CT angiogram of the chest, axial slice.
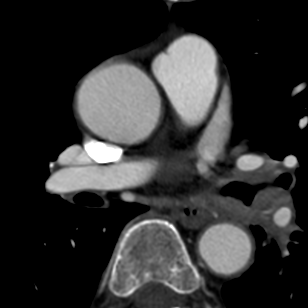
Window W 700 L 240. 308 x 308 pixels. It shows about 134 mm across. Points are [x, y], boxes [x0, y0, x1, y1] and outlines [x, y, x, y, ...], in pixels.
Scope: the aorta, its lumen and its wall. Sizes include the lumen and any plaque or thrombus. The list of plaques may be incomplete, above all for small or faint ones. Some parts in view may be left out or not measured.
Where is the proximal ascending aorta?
[77, 63, 159, 142].
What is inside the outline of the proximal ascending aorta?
Lumen: about 340 HU.
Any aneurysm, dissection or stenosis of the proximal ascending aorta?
Slightly wide (borderline), with no dissection or stenosis.
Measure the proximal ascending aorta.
Measuring 37 by 33 mm.
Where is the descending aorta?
[199, 224, 250, 273].
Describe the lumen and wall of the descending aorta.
Lumen: about 340 HU.
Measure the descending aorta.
23 x 22 mm.
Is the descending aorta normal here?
No aneurysm, dissection or stenosis.